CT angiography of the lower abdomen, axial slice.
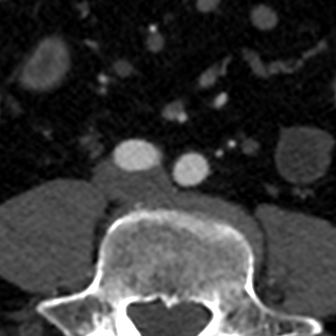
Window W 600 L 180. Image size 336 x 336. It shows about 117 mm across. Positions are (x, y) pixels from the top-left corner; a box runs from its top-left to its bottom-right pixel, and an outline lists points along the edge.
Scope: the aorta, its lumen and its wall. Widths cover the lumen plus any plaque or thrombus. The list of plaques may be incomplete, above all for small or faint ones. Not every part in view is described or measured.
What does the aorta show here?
Left iliac artery: (177, 155)-(205, 182)
- finding: single lumen, without aneurysm or stenosis
- size: short axis about 10 mm (oblique cut)